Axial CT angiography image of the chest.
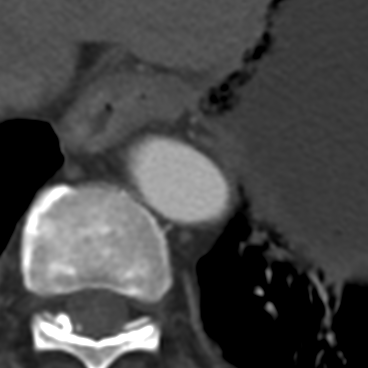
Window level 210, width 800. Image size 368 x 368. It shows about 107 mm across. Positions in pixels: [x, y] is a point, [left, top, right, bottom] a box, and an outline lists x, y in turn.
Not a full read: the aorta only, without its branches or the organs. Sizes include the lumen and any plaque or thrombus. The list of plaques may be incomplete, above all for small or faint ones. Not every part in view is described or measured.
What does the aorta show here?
Descending thoracic aorta: [124, 136, 227, 223]
- finding: no aneurysm, dissection or stenosis
- size: short axis about 21 mm (oblique cut)